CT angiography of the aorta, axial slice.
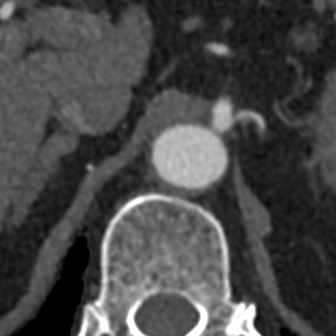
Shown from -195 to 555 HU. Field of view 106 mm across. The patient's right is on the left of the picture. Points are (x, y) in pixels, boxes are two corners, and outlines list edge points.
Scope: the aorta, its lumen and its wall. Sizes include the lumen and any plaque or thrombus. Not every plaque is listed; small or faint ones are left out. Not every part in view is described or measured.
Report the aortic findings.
Aorta (153, 125)-(227, 188): not aneurysmal, dissected or narrowed, measuring 24 by 20 mm.